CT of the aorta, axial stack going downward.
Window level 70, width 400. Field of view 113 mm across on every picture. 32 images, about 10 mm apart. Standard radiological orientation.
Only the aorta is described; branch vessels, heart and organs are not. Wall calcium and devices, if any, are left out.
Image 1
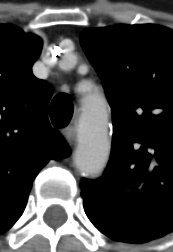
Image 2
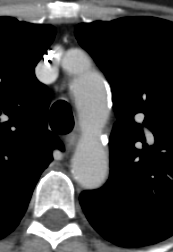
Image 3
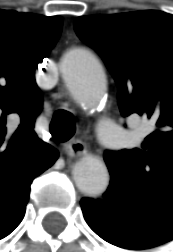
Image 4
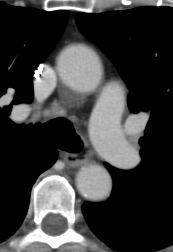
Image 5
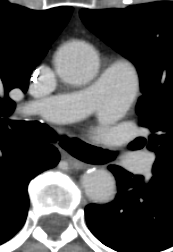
Images 1-5 pass through the ascending aorta, aortic arch and descending thoracic aorta.
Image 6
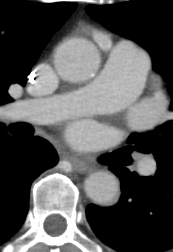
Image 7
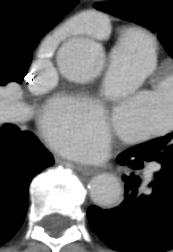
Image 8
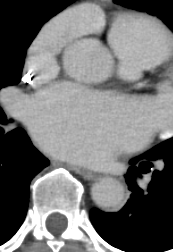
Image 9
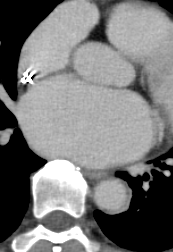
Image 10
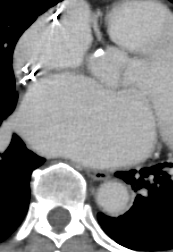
Images 6-10 pass through the ascending aorta and descending thoracic aorta.
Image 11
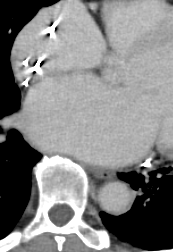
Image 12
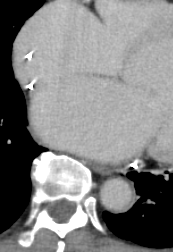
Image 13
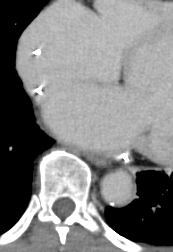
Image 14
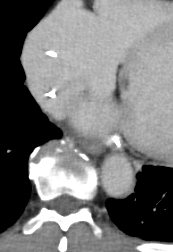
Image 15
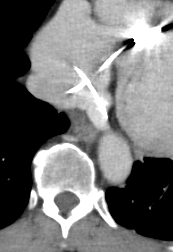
Images 11-15 pass through the proximal ascending aorta and descending thoracic aorta.
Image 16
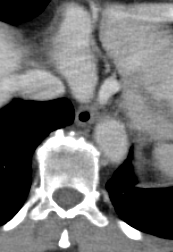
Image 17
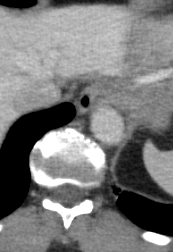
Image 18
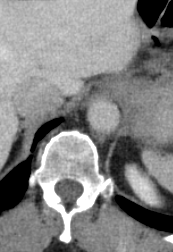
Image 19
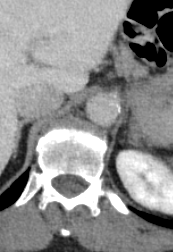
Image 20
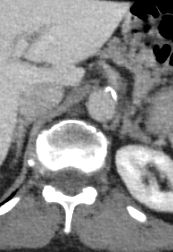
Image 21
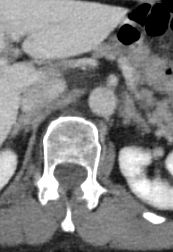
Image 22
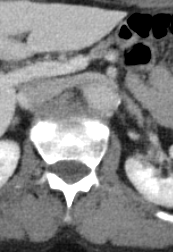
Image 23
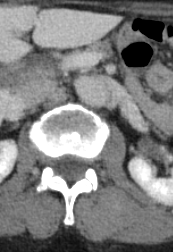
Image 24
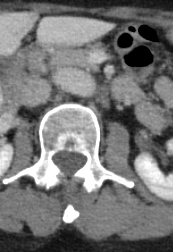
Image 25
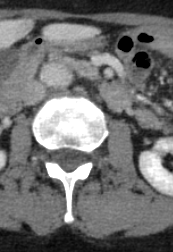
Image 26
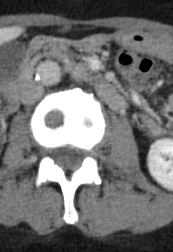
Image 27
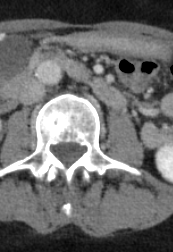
Images 24 to 27: abdominal aorta.
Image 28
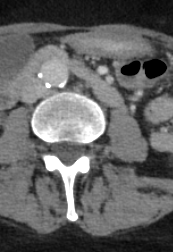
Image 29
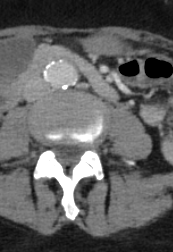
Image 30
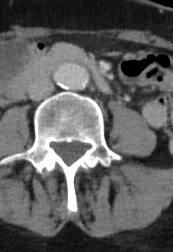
Images 28 to 30: abdominal aorta.
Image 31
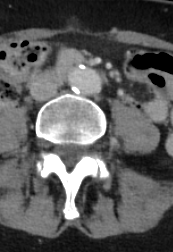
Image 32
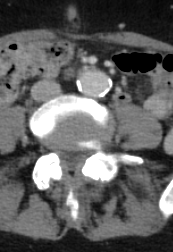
Images 31 to 32: abdominal aorta and aortic bifurcation.
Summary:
Contrast-enhanced, venous phase. The aortic blood measures about 140 HU. No significant aortic disease.